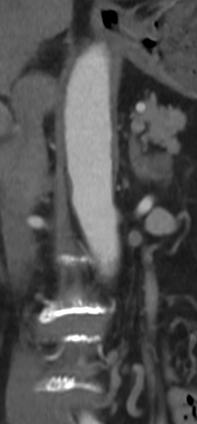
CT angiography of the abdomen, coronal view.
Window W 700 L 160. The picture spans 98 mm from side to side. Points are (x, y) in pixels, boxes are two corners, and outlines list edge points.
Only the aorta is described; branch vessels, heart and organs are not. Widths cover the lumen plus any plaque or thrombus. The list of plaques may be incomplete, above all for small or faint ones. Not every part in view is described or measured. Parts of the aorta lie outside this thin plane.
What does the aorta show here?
Aorta from the diaphragm to the abdominal part outline (92, 48) (100, 48) (105, 55) (107, 71) (111, 134) (108, 144) (111, 161) (109, 196) (116, 219) (116, 254) (107, 264) (101, 264) (93, 252) (73, 202) (66, 139) (69, 83) (79, 59): not aneurysmal, dissected or narrowed, up to about 22 mm wide on this picture.